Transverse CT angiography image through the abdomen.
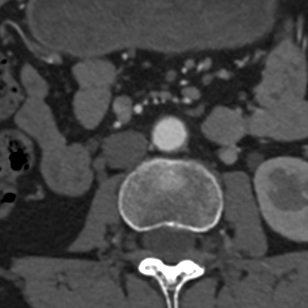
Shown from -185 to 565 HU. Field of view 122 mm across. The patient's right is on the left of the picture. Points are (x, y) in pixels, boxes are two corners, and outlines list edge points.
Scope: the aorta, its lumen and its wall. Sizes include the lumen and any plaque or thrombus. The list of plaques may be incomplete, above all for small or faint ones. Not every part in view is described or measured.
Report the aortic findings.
Abdominal aorta: (154, 119)-(183, 149)
- finding: no aneurysm, dissection or stenosis
- size: diameter about 12 mm